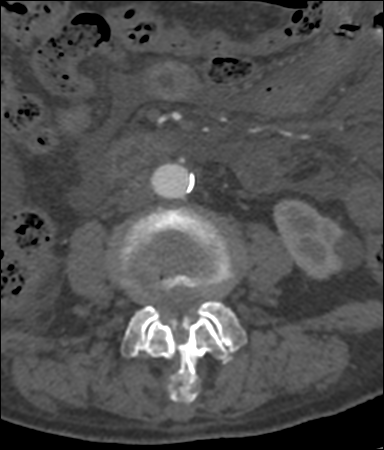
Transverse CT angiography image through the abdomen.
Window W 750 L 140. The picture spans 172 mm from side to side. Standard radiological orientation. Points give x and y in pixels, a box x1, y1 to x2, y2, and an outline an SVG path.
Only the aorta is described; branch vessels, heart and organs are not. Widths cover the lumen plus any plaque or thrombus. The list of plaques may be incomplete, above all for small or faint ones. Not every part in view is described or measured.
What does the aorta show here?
Abdominal aorta x1=153 y1=165 x2=194 y2=197: no aneurysm, dissection or stenosis, about 15 mm wide, cut at a slant. Wall calcification: (x=190, y=187), on the left posterior side.